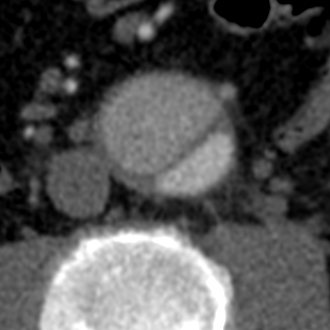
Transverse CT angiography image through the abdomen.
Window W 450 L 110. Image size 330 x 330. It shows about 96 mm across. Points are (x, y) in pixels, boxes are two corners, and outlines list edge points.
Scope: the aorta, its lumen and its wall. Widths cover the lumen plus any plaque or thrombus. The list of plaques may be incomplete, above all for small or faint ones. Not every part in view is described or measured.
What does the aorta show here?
[{"segment": "abdominal aorta", "location": "outline (148, 76) (181, 76) (209, 92) (218, 104) (216, 120) (232, 138) (232, 161) (206, 190) (197, 194) (148, 192) (128, 183) (106, 157) (102, 146) (104, 108) (127, 85)", "finding": "dissection, with two lumens", "size": "short axis about 34 mm (oblique cut)", "true lumen": "outline (217, 131) (232, 138) (232, 161) (215, 183) (197, 194) (164, 194) (155, 190) (155, 179) (166, 168) (201, 145) (208, 133), along the left posterior wall", "false lumen": "(150, 123), on the right anterior side, about 110 HU", "non-calcified plaque or thrombus": "outline (110, 158) (116, 158) (129, 174) (154, 175) (154, 192) (128, 183) (111, 166), on the right posterior side; outline (214, 120) (218, 129) (208, 132) (195, 148) (189, 148) (189, 141) (195, 140) (198, 132), on the left side"}]